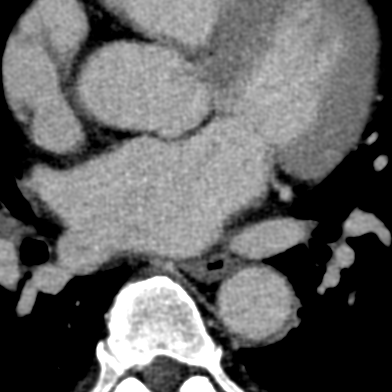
Axial CT image of the chest.
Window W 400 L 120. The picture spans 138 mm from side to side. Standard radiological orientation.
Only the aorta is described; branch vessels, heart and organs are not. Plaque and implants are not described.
In view: proximal ascending aorta and descending aorta.
IMPRESSION
This is a venous-phase CT. Attenuation in the aorta is near 170 HU. No significant aortic disease.